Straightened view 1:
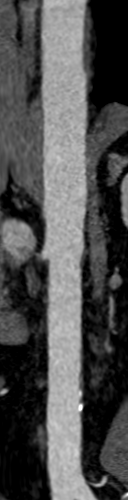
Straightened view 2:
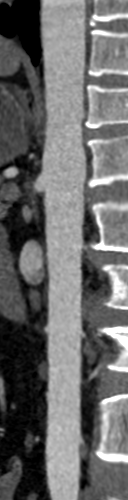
Straightened (curved planar) CT angiography reformats of the aorta in two planes at right angles.
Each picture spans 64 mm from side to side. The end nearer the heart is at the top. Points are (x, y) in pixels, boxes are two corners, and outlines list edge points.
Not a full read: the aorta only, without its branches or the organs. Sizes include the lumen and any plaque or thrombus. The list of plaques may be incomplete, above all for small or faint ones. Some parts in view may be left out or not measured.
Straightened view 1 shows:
Aorta from the descending thoracic part to the abdominal part: outline (44, 0) (85, 0) (82, 17) (90, 18) (91, 24) (90, 75) (84, 75) (86, 192) (78, 262) (76, 395) (81, 406) (79, 468) (89, 491) (78, 499) (53, 499) (48, 466) (51, 284) (50, 260) (42, 255) (47, 239)
- finding: single lumen, without aneurysm or stenosis
- size: greatest width here about 24 mm
- non-calcified wall material: (86, 58)
- wall calcification: (80, 407)
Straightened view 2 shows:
Aorta from the descending thoracic part to the abdominal part: outline (43, 0) (84, 0) (83, 109) (79, 124) (85, 158) (79, 253) (78, 421) (81, 440) (77, 446) (76, 499) (53, 499) (47, 470) (50, 378) (48, 215) (46, 191) (36, 187) (37, 179) (44, 171) (49, 115)
- finding: no aneurysm, dissection or stenosis
- size: up to about 20 mm wide on this picture
Impression:
No aneurysm, dissection or stenosis here. Atherosclerosis, with calcified plaque and non-calcified plaque or thrombus.